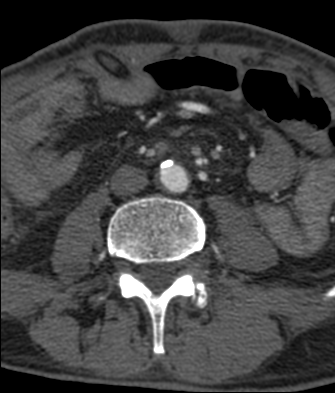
Axial CT angiography image of the abdomen.
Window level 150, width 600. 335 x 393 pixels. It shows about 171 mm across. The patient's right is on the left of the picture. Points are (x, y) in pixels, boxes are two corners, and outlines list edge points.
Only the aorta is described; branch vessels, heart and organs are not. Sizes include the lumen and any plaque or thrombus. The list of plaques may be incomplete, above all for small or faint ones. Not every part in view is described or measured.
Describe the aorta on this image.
Abdominal aorta: (156, 160)-(188, 192)
- finding: single lumen, without aneurysm or stenosis
- size: measuring 18 by 16 mm
- patent lumen: (175, 180), near 280 HU
- calcified plaque: (167, 163), on the anterior side